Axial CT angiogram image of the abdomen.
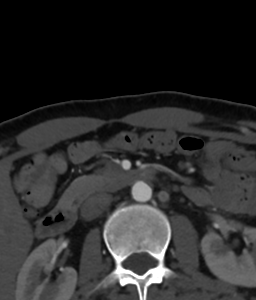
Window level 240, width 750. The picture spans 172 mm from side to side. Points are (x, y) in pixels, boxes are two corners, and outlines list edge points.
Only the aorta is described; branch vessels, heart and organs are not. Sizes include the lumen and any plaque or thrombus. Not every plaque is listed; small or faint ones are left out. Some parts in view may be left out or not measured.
FINDINGS
Abdominal aorta (132, 181)-(151, 200): no aneurysm, dissection or stenosis, measuring 14 by 13 mm. Contrast-filled lumen: near 350 HU.
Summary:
No aneurysm, dissection or stenosis here.